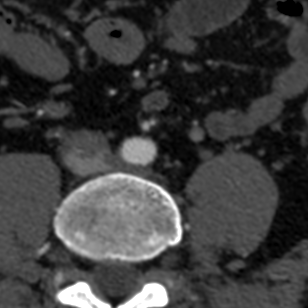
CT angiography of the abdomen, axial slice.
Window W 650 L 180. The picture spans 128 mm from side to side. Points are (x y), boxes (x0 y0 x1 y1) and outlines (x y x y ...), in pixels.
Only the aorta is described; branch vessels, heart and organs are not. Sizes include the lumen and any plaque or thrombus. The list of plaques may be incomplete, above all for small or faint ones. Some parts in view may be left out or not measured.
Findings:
Abdominal aorta (123 139 154 162): unremarkable, short axis about 10 mm (oblique cut). Contrast-filled lumen: near 280 HU.
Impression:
Normal aorta here.